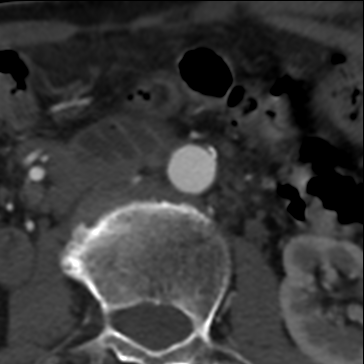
CT angiogram of the abdomen, axial slice.
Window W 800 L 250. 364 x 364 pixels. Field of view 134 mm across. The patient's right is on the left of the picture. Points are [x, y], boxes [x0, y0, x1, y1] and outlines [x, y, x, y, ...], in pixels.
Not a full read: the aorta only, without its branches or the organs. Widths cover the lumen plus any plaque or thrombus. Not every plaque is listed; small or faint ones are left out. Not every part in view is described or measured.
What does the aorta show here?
Abdominal aorta outline [195, 142, 204, 142, 215, 153, 215, 178, 204, 191, 178, 191, 169, 180, 167, 163, 176, 148]: single lumen, without aneurysm or stenosis, measuring 20 by 18 mm.